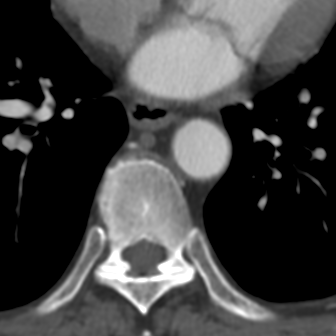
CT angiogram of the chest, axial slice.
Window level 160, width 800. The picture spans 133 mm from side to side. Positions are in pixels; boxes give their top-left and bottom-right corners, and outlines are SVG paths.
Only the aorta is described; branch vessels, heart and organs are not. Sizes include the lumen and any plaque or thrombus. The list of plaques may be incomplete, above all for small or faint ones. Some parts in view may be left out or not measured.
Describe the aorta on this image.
[{"segment": "descending thoracic aorta", "location": "x1=174 y1=121 x2=227 y2=176", "finding": "single lumen, without aneurysm or stenosis", "size": "about 22 mm across"}]